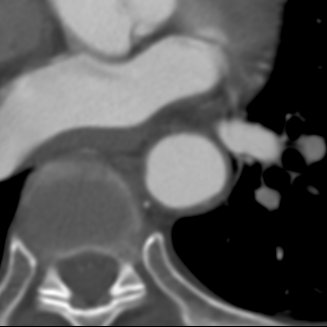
Transverse CT angiogram image through the chest.
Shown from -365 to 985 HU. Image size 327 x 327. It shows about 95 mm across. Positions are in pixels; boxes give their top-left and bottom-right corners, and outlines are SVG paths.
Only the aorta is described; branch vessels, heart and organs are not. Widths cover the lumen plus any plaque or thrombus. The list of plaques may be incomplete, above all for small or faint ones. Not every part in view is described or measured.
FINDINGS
Descending thoracic aorta x1=141 y1=127 x2=230 y2=216: single lumen, without aneurysm or stenosis, diameter about 25 mm. Patent lumen: near 590 HU. Non-calcified plaque or thrombus: (x=194, y=210), on the posterior side, about 50 HU.
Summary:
No aneurysm, dissection or stenosis here. Non-calcified plaque or thrombus.